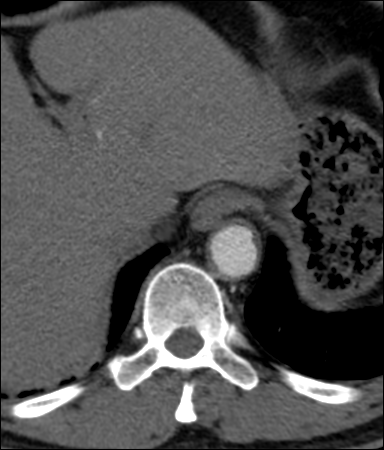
Transverse CT angiography image through the aorta.
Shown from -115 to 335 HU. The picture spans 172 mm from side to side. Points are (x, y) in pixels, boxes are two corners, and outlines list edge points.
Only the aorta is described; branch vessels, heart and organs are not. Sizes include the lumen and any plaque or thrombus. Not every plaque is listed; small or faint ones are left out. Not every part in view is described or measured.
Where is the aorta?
(212, 227)-(255, 275).
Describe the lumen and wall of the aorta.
Patent lumen: about 200 HU.
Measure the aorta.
Measuring 23 by 20 mm.
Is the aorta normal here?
Not aneurysmal, dissected or narrowed.